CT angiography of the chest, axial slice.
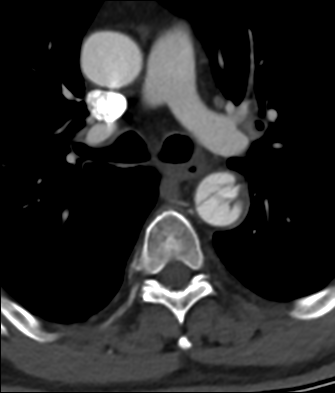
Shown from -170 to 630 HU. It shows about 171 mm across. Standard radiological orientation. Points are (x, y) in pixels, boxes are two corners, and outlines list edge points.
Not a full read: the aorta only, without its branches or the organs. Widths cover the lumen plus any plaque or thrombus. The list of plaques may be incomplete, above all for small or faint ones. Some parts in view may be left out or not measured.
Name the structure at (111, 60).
Patent lumen of the ascending aorta.
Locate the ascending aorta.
(83, 31)-(142, 89).
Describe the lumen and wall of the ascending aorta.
Patent lumen: about 380 HU.
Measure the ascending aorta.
Measuring 32 by 28 mm.
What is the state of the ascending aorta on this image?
Single lumen, without aneurysm or stenosis.
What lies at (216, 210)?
False lumen of the descending aorta.
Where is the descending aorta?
(195, 172)-(247, 226).
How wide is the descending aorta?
About 28 mm across.
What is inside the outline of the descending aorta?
True lumen: outline (217, 172) (227, 172) (235, 178) (227, 181) (215, 193) (196, 202) (195, 191) (200, 181) (209, 174), on the right anterior side, about 380 HU. False lumen: (216, 210), on the posterior side, near 400 HU. Non-calcified plaque or thrombus: (242, 197), along the left wall.
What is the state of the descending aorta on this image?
Dissection.
The ascending aorta is spared here and on the rest of the scan: Stanford type B.